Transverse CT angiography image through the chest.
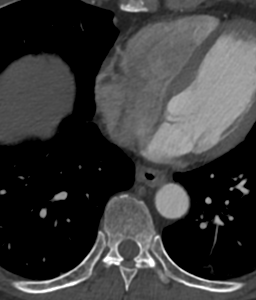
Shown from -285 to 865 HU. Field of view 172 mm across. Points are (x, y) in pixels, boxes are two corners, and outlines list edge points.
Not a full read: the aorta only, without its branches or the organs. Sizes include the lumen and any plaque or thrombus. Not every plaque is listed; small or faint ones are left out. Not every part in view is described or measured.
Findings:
Descending aorta (155, 184)-(188, 217): single lumen, without aneurysm or stenosis, diameter about 23 mm. Patent lumen: near 420 HU.
Summary:
No aneurysm, dissection or stenosis here.